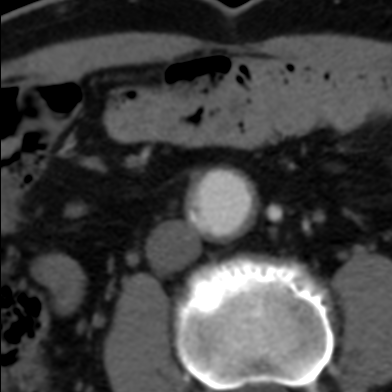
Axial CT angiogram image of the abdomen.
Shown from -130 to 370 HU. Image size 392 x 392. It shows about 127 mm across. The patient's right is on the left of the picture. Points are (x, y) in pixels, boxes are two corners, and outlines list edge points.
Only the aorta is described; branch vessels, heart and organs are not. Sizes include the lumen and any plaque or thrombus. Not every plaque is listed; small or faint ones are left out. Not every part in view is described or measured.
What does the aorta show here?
Abdominal aorta (185, 164)-(259, 242): single lumen, without aneurysm or stenosis, about 25 mm across. Contrast-filled lumen: (223, 201). Non-calcified plaque or thrombus: outline (203, 168) (208, 172) (197, 185) (195, 200) (191, 203) (196, 210) (186, 216) (185, 190), on the right side; outline (231, 166) (250, 175) (259, 186) (259, 216) (246, 233) (234, 239) (230, 239) (229, 234) (247, 217) (251, 195) (245, 181) (230, 171), along the left wall.